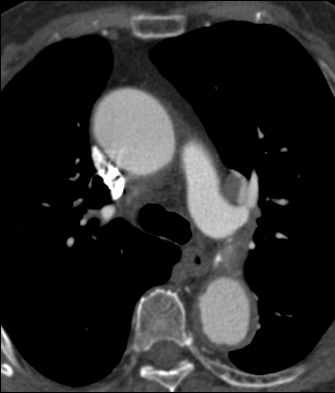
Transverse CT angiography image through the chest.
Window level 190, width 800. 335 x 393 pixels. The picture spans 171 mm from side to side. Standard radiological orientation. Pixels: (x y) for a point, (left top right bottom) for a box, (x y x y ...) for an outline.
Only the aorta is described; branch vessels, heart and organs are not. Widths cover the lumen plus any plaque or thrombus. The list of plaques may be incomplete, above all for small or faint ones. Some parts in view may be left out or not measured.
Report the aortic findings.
Ascending aorta (94 89 173 175): slightly wide (borderline), with no dissection or stenosis, about 37 mm wide, cut at a slant. Contrast-filled lumen: about 320 HU.
Descending aorta (193 267 254 347): mildly dilated, about 32 mm wide, cut at a slant. Contrast-filled lumen: outline (221 278 236 282 248 303 247 329 244 336 233 344 212 341 203 329 199 299 206 293 210 284), near 310 HU. Non-calcified wall material: outline (216 270 225 271 229 277 215 279 198 299 202 329 212 342 228 343 229 347 207 345 200 338 193 320 195 292), on the right side; outline (236 278 245 283 253 300 254 325 251 335 239 346 234 347 233 345 245 336 249 320 248 299 235 281), along the left wall.